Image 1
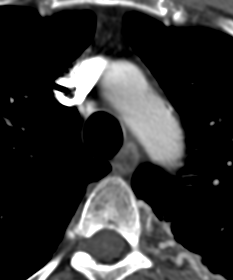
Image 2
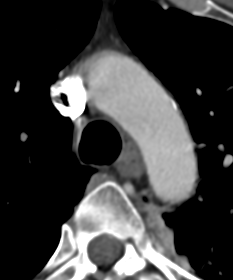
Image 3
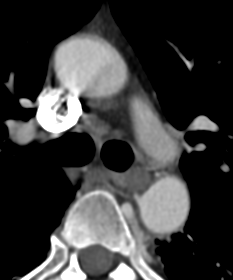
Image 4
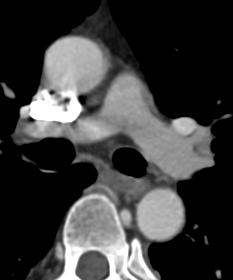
CT angiography of the aorta, axial stack going downward.
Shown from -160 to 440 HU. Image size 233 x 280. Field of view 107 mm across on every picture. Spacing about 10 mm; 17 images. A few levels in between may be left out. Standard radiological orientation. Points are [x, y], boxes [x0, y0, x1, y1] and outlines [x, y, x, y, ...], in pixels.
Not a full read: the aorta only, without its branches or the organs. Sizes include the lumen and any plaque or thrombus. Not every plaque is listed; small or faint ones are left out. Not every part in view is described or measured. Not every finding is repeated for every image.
Image 1. Aortic arch outline [119, 61, 127, 61, 140, 71, 149, 91, 162, 101, 174, 117, 180, 130, 181, 154, 170, 162, 156, 161, 147, 152, 123, 119, 123, 114, 108, 97, 102, 81, 102, 70, 105, 64]: no aneurysm, dissection or stenosis, cut lengthwise, about 19 mm wide.
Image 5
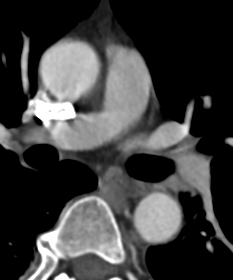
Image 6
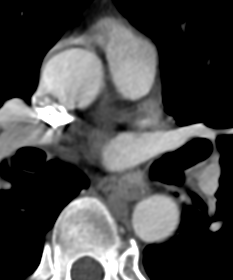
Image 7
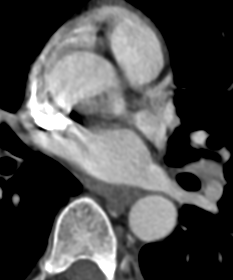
Image 5. Ascending aorta [41, 42, 98, 98]: not aneurysmal, dissected or narrowed, diameter about 27 mm. Descending aorta [136, 194, 180, 241]: single lumen, without aneurysm or stenosis, about 22 mm across.
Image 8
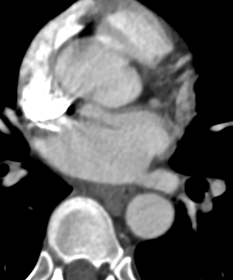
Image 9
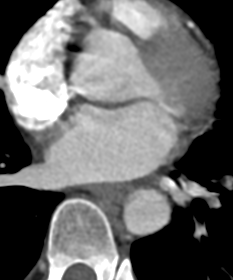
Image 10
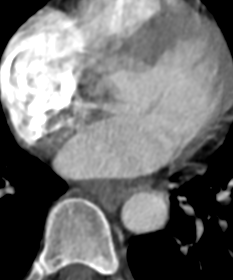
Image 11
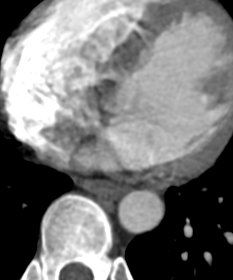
Image 10. Descending aorta [123, 192, 165, 231]: single lumen, without aneurysm or stenosis, measuring 21 by 18 mm.
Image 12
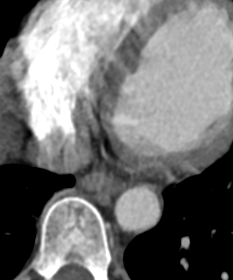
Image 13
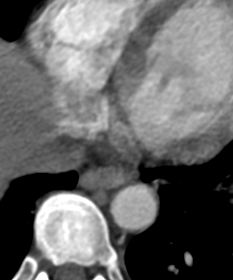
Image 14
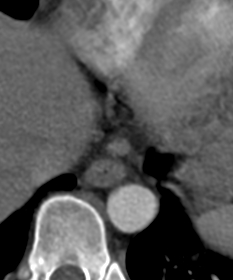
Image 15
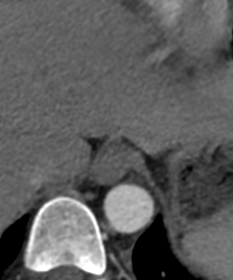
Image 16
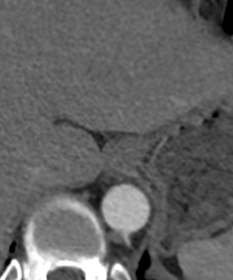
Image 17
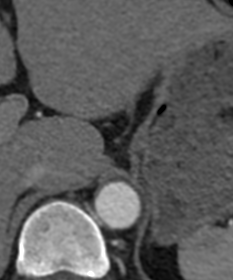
Image 14. Descending aorta [108, 187, 154, 231]: not aneurysmal, dissected or narrowed, 22 x 20 mm.
IMPRESSION
No aneurysm, dissection or stenosis on these images.